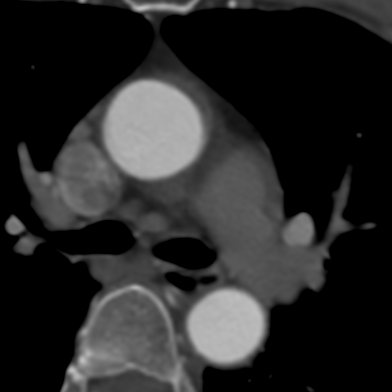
Axial CT angiogram image of the chest.
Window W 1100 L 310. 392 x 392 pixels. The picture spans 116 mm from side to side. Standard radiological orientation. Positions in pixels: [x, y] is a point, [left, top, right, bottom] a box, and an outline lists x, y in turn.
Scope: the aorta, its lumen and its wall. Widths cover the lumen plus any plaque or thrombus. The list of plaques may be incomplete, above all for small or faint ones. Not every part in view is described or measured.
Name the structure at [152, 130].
Contrast-filled lumen of the ascending aorta.
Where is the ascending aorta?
[106, 81, 200, 177].
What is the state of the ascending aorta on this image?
Unremarkable.
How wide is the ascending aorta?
29 x 28 mm.
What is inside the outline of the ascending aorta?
Contrast-filled lumen: near 500 HU.
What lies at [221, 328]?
Contrast-filled lumen of the descending aorta.
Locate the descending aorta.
[187, 289, 265, 364].
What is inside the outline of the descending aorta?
Contrast-filled lumen: near 540 HU.
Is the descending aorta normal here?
Unremarkable.
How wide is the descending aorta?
About 23 mm across.